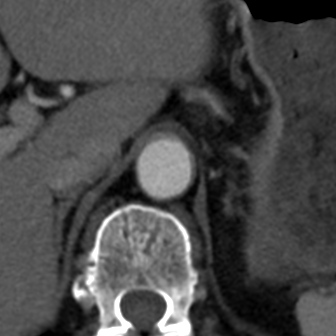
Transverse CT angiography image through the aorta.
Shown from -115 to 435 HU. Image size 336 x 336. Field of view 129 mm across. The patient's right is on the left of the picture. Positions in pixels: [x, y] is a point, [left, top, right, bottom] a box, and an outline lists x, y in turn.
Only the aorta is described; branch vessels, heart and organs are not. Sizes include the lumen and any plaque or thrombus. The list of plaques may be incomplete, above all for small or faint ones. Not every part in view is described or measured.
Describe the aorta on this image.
Aorta [139, 142, 189, 195]: no aneurysm, dissection or stenosis, diameter about 21 mm. Contrast-filled lumen: about 240 HU.